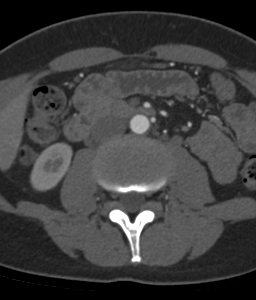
Axial CT angiogram image of the abdomen.
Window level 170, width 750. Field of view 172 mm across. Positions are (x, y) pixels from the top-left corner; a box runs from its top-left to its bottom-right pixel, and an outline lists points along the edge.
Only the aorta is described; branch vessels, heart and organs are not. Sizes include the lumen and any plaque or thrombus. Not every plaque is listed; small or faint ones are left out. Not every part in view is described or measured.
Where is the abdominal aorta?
(131, 115)-(148, 132).
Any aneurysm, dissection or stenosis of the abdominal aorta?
Normal.
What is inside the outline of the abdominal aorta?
Patent lumen: near 300 HU.
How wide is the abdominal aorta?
Diameter about 12 mm.